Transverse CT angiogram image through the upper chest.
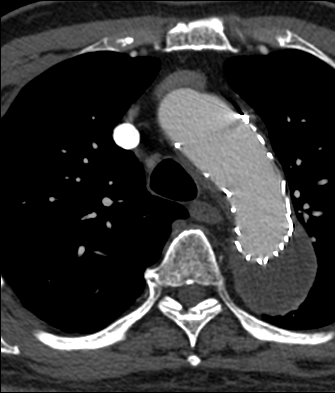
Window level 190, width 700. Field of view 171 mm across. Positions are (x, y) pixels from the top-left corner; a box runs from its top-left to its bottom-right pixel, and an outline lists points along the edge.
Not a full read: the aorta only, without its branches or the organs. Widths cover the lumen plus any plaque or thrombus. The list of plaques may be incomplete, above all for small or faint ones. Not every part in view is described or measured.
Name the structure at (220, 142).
True lumen of the aortic arch.
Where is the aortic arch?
Outline (186, 89) (218, 97) (244, 123) (250, 124) (281, 176) (286, 209) (307, 232) (316, 258) (311, 286) (304, 300) (292, 311) (258, 311) (242, 299) (229, 261) (231, 225) (228, 216) (206, 182) (181, 159) (166, 133).
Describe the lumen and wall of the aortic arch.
True lumen: outline (186, 89) (223, 101) (237, 121) (257, 132) (278, 170) (287, 228) (272, 257) (251, 261) (249, 253) (240, 252) (237, 210) (229, 200) (234, 191) (220, 190) (211, 173) (166, 133), about 280 HU. Non-calcified plaque or thrombus: (221, 197); (280, 285). A stent is in place; its struts show as bright spots around the lumen.
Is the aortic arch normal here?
Dissection.
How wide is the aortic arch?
Seen along its length, about 42 mm in width.